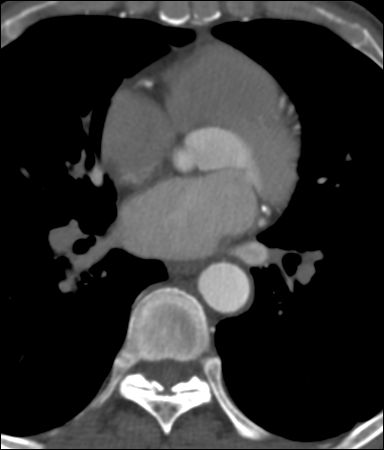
Axial CT angiogram image of the chest.
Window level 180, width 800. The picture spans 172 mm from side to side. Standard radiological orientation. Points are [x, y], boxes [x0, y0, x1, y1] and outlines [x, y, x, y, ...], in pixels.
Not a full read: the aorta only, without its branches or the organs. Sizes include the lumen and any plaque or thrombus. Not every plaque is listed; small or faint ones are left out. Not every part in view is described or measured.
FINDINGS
Descending thoracic aorta outline [213, 264, 236, 266, 248, 281, 248, 296, 245, 302, 233, 311, 216, 309, 201, 293, 200, 277]: not aneurysmal, dissected or narrowed, diameter about 22 mm. Lumen: near 350 HU.
Impression:
No aneurysm, dissection or stenosis here.